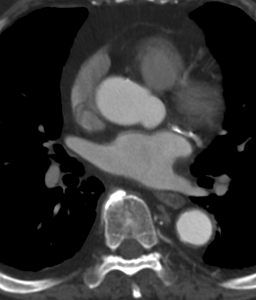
Axial CT angiogram image of the chest.
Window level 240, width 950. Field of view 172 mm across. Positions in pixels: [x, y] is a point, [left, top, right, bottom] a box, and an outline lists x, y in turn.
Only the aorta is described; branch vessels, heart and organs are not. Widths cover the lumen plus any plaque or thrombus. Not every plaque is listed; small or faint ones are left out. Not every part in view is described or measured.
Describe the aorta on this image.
Descending aorta outline [193, 211, 198, 211, 204, 215, 210, 224, 210, 233, 201, 243, 184, 239, 178, 229, 180, 215, 185, 212]: no aneurysm, dissection or stenosis, about 22 mm across.